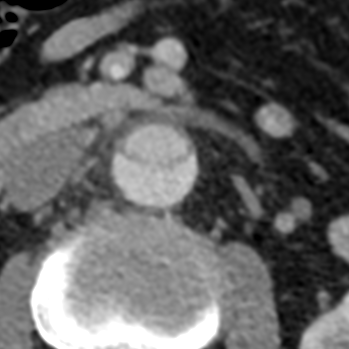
Axial CT angiogram image of the abdomen.
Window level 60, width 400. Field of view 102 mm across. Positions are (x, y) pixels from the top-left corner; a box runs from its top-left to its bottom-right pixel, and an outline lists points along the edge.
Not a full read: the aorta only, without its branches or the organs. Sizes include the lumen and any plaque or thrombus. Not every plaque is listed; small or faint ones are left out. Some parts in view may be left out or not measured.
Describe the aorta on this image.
Abdominal aorta outline (148, 126) (171, 128) (195, 156) (195, 177) (188, 191) (169, 205) (132, 201) (115, 181) (113, 158) (134, 130): dissection, with two lumens, diameter about 24 mm. True lumen: (156, 144), on the anterior side. False lumen: (152, 184), on the posterior side, near 150 HU.